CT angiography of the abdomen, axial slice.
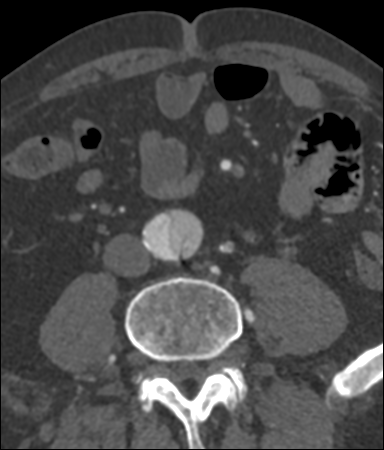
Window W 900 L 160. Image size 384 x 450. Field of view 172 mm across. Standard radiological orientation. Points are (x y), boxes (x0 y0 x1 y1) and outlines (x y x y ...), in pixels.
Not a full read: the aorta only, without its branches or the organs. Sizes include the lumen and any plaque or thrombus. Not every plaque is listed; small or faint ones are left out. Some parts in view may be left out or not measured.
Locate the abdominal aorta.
Outline (172 212 192 216 200 227 200 240 190 255 179 258 158 257 141 243 140 228 156 216).
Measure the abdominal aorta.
Measuring 28 by 21 mm.
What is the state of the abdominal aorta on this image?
Dissected, with a true and a false lumen.
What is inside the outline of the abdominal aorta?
True lumen: outline (173 212 177 212 179 224 184 232 177 250 177 258 158 257 149 250 149 245 144 239 146 226 159 215 170 216 173 222), along the right wall. False lumen: outline (179 212 192 216 200 227 200 240 190 255 185 255 188 249 188 236 180 224), on the left side, about 230 HU.